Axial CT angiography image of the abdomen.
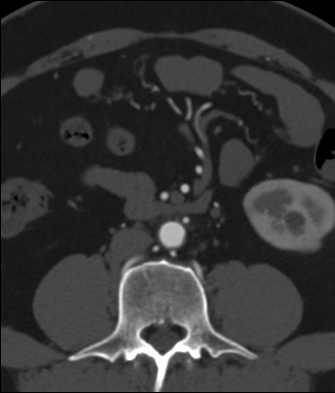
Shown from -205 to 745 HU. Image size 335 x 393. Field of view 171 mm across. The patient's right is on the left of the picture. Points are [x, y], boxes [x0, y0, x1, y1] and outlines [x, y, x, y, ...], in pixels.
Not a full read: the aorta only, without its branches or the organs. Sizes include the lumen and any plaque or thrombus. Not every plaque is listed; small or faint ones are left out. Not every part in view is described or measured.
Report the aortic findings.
[{"segment": "abdominal aorta", "location": "outline [168, 221, 177, 221, 186, 230, 186, 239, 178, 247, 166, 247, 157, 238, 157, 231]", "finding": "single lumen, without aneurysm or stenosis", "size": "diameter about 15 mm"}]